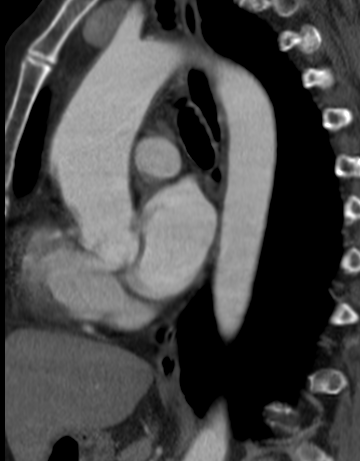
CT angiogram, oblique sagittal view along the aortic arch.
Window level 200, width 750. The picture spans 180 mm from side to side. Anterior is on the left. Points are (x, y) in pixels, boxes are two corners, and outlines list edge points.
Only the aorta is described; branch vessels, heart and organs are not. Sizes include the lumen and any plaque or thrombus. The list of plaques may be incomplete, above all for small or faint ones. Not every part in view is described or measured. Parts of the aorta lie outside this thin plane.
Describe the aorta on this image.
Aorta from the ascending part to the arch outline (127, 36) (150, 36) (145, 40) (174, 45) (181, 52) (181, 62) (175, 64) (154, 92) (133, 136) (127, 164) (127, 187) (133, 215) (76, 215) (64, 200) (56, 169) (51, 166) (53, 137) (92, 66) (113, 41): borderline calibre in the ascending part; not dissected or narrowed, up to about 38 mm wide on this picture.
Descending thoracic aorta (213, 59)-(276, 332): single lumen, without aneurysm or stenosis, greatest width here about 24 mm. Non-calcified plaque or thrombus: outline (215, 94) (218, 94) (223, 104) (225, 120) (217, 118) (217, 109) (213, 105); (226, 130).
Aorta from the descending thoracic part to the diaphragm outline (213, 389) (228, 389) (227, 410) (223, 414) (226, 416) (226, 423) (230, 425) (224, 427) (223, 460) (184, 460) (198, 434) (209, 427) (197, 423) (197, 416) (202, 414) (204, 404) (212, 403): no aneurysm, dissection or stenosis, only partly in this plane. Patent lumen: (210, 445), near 290 HU. Non-calcified plaque or thrombus: outline (213, 389) (228, 390) (227, 410) (219, 419) (217, 417) (213, 424) (201, 425) (197, 422) (197, 417) (202, 414) (204, 404) (212, 403).